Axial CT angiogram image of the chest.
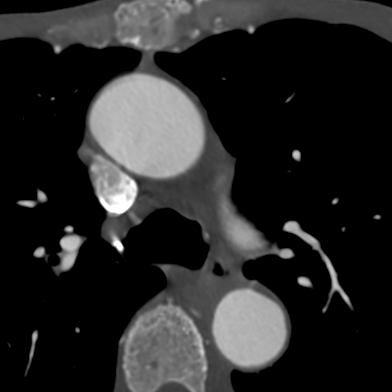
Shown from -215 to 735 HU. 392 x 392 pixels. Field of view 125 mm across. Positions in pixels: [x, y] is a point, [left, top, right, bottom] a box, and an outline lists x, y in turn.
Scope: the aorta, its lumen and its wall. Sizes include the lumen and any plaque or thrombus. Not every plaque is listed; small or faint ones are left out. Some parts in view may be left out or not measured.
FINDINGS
Ascending aorta [90, 74, 203, 178]: not aneurysmal, dissected or narrowed, diameter about 34 mm. Lumen: about 450 HU.
Descending aorta [212, 290, 285, 365]: single lumen, without aneurysm or stenosis, measuring 25 by 23 mm.
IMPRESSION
No aneurysm, dissection or stenosis here.